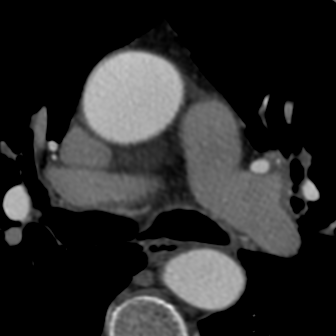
CT angiography of the chest, axial slice.
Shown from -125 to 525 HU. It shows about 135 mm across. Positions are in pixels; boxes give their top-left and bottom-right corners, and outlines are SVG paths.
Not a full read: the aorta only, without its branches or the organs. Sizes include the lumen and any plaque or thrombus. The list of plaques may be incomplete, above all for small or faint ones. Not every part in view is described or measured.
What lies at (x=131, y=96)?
Patent lumen of the ascending aorta.
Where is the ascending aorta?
Outline M123 52H145L162 59L175 71L180 82V98L172 116L153 133L127 141L101 134L89 122L84 110V95L91 77L101 64Z.
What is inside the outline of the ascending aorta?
Patent lumen: about 320 HU.
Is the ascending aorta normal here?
Slightly wide (borderline), with no dissection or stenosis.
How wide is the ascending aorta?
About 37 mm across.
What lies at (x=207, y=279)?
Patent lumen of the descending aorta.
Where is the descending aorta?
Outline M193 250H213L238 267L242 287L225 306L205 308L193 304L166 282V267L174 259Z.
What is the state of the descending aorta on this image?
Single lumen, without aneurysm or stenosis.
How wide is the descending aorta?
About 23 mm wide, cut at a slant.
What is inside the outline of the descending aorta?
Patent lumen: near 300 HU.